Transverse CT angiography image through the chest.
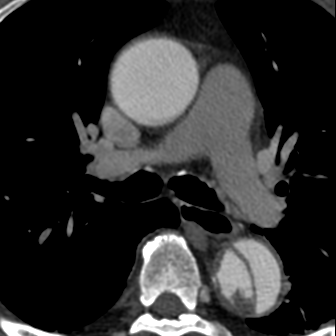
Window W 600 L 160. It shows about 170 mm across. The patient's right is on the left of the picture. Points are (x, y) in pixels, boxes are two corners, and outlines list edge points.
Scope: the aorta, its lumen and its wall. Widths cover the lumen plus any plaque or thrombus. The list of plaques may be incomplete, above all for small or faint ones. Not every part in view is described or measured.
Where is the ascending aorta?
(111, 38)-(197, 123).
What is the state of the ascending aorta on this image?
Mild dilatation; no dissection or stenosis.
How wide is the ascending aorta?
Diameter about 44 mm.
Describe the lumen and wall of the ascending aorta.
Lumen: near 250 HU.
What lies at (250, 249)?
False lumen of the descending aorta.
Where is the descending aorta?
(218, 240)-(279, 310).
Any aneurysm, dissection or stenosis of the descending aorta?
Dissected, with a true and a false lumen.
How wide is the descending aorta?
About 30 mm wide, cut at a slant.
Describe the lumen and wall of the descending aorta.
True lumen: (228, 289), along the right wall. False lumen: (250, 249), along the anterior wall, about 270 HU.
The ascending aorta is spared here and on the rest of the scan: Stanford type B.